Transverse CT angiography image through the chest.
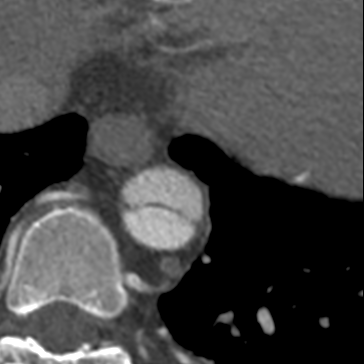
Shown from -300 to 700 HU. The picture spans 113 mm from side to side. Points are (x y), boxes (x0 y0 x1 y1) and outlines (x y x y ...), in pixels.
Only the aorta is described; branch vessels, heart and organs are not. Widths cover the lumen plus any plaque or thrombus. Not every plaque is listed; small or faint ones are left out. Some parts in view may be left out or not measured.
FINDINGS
Descending aorta outline (156 168 174 170 200 192 200 219 194 233 174 249 156 249 142 243 130 234 123 220 126 209 123 188 137 174): dissected, with a true and a false lumen, about 25 mm across. True lumen: outline (138 206 161 207 183 214 194 227 194 233 174 249 150 247 132 236 123 220 124 211 133 212), on the posterior side, near 410 HU. False lumen: outline (156 168 174 170 196 187 200 192 199 219 191 221 181 210 158 201 139 206 123 196 123 188 137 174), on the anterior side, about 330 HU.
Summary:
Dissection of the descending aorta.